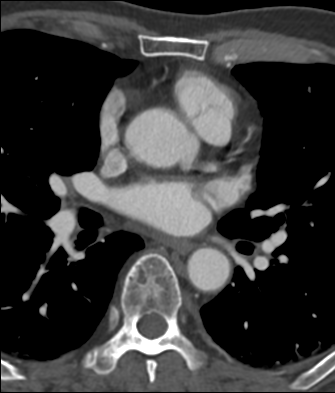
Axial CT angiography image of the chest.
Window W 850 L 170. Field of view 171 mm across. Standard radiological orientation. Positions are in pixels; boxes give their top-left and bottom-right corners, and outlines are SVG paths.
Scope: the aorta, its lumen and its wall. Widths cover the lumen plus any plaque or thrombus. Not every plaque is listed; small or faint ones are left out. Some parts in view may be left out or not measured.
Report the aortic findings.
Proximal ascending aorta: outline M150 111L167 113L184 126L185 133L195 141V149L189 156L179 158L171 164H153L143 159L134 150L127 139V131L136 119Z
- finding: single lumen, without aneurysm or stenosis
- size: about 26 mm wide, cut at a slant
- contrast-filled lumen: near 320 HU
Descending thoracic aorta: outline M202 249L215 250L227 261L226 278L220 285L209 289L199 287L190 277L191 258Z
- finding: not aneurysmal, dissected or narrowed
- size: measuring 21 by 19 mm